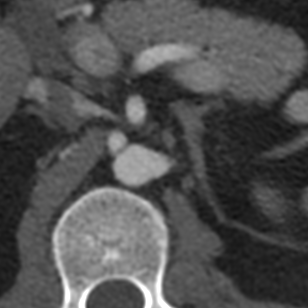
Axial CT angiography image of the abdomen.
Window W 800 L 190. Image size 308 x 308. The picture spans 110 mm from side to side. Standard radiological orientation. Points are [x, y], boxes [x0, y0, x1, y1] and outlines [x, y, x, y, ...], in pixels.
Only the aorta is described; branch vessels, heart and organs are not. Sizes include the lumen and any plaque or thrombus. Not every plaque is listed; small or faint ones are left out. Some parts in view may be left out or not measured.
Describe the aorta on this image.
Abdominal aorta outline [130, 147, 141, 147, 158, 154, 164, 160, 164, 170, 140, 183, 123, 180, 115, 170, 116, 153]: normal, about 13 mm wide, cut at a slant. Patent lumen: about 300 HU.